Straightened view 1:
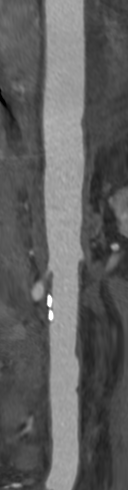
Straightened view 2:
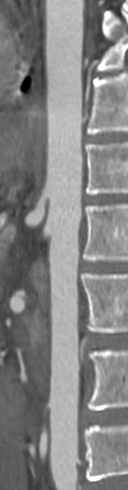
Straightened (curved planar) CT angiogram reformats of the aorta in two planes at right angles.
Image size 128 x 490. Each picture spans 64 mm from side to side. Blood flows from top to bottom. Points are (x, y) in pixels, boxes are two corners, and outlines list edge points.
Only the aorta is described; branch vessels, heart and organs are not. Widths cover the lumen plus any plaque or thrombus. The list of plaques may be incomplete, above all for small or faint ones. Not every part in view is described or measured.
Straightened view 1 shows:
Aorta from the descending thoracic part to the abdominal part (43, 0)-(88, 489): not aneurysmal, dissected or narrowed, greatest width here about 21 mm. Calcified plaque: (49, 300); (51, 315).
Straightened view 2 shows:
Aorta from the descending thoracic part to the abdominal part (45, 0)-(83, 489): single lumen, without aneurysm or stenosis, up to about 18 mm wide on this picture.
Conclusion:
No aneurysm, dissection or stenosis here. Atherosclerosis, with calcified plaque.